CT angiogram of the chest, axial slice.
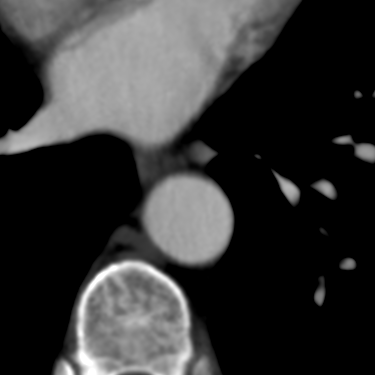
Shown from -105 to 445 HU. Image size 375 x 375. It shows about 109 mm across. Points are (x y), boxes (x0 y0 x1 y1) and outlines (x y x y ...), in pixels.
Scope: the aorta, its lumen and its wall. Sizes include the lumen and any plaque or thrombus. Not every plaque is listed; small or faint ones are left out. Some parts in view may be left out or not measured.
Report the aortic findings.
[{"segment": "descending aorta", "location": "(146 175 230 261)", "finding": "single lumen, without aneurysm or stenosis", "size": "about 25 mm across"}]